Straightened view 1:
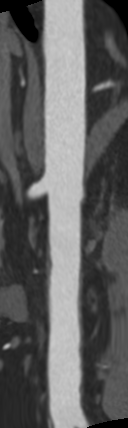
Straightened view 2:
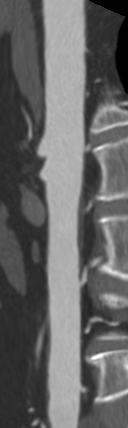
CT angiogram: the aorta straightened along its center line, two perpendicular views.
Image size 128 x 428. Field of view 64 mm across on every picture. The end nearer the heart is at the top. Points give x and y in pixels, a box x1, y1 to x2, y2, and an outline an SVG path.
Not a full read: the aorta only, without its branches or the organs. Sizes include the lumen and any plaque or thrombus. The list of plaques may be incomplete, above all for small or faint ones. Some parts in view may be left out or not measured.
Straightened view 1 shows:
Aorta from the descending thoracic part to the abdominal part x1=42 y1=0 x2=86 y2=427: no aneurysm, dissection or stenosis, greatest width here about 20 mm.
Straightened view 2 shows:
Aorta from the descending thoracic part to the abdominal part x1=42 y1=0 x2=84 y2=427: single lumen, without aneurysm or stenosis, greatest width here about 20 mm.
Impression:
No aneurysm, dissection or stenosis here.